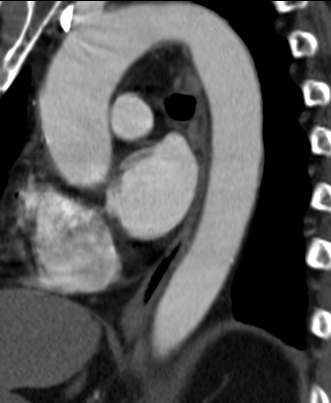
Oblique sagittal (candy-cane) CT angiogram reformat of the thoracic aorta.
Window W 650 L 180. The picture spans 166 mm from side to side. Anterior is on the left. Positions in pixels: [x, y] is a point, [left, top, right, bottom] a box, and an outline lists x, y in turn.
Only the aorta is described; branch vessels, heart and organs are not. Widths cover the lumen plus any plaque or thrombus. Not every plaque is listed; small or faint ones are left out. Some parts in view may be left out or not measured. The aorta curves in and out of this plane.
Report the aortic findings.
Aorta from the ascending part to the descending thoracic part [40, 5, 261, 351]: single lumen, without aneurysm or stenosis, up to about 33 mm wide on this picture.